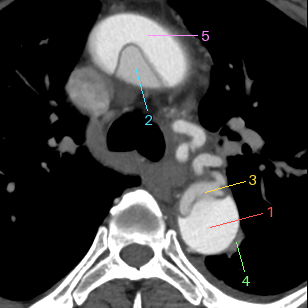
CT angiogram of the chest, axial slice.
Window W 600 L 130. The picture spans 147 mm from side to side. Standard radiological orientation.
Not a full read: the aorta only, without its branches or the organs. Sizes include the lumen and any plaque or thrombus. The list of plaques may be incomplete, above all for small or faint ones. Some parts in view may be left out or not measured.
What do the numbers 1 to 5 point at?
1. False lumen of the descending thoracic aorta.
2. True lumen of the ascending aorta.
3. True lumen of the descending thoracic aorta.
4. Non-calcified plaque or thrombus in the descending thoracic aorta.
5. False lumen of the ascending aorta.
Dissection of the ascending aorta and descending thoracic aorta. Stanford type A dissection, since it involves the ascending aorta.